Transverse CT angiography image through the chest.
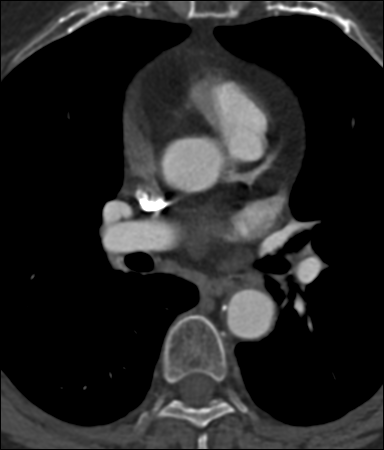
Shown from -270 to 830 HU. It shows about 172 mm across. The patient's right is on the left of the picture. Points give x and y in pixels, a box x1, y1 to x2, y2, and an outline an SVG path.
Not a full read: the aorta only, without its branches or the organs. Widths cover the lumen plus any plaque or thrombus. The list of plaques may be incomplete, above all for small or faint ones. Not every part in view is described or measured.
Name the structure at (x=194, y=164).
Patent lumen of the proximal ascending aorta.
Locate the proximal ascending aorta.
Outline M185 138H207L221 146L225 164L216 181L207 188L185 191L165 180L162 171L165 150L174 141Z.
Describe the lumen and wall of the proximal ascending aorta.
Patent lumen: about 410 HU.
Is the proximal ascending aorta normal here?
No aneurysm, dissection or stenosis.
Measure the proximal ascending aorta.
Measuring 29 by 24 mm.
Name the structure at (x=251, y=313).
Patent lumen of the descending thoracic aorta.
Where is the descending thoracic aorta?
Outline M246 284L262 287L270 295L273 304L269 327L254 338L236 335L224 323L221 314L224 298L232 290Z.
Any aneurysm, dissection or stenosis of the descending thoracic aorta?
Single lumen, without aneurysm or stenosis.
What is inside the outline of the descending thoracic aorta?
Patent lumen: about 410 HU. Non-calcified plaque or thrombus: (x=228, y=298), on the right anterior side. Wall calcification: (x=224, y=307), along the right wall.
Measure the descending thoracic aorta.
Diameter about 24 mm.